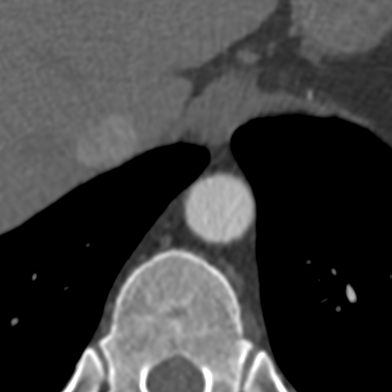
Transverse CT angiography image through the chest.
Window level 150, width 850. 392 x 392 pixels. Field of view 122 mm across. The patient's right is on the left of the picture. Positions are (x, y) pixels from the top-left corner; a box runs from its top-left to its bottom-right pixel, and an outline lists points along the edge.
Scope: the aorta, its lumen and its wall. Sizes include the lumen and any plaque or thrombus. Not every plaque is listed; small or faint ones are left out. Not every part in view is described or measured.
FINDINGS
Descending aorta (187, 176)-(251, 240): no aneurysm, dissection or stenosis, about 20 mm across.
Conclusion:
No aneurysm, dissection or stenosis here.